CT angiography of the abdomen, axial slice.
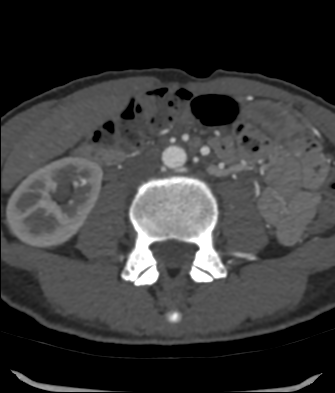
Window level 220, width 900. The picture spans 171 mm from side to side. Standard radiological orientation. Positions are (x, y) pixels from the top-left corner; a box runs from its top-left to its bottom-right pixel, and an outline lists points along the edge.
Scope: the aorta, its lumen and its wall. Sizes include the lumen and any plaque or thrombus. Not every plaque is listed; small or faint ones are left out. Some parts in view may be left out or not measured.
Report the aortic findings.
Abdominal aorta outline (169, 147) (179, 147) (185, 153) (185, 160) (178, 168) (168, 167) (162, 160) (162, 153): unremarkable, measuring 12 by 11 mm.